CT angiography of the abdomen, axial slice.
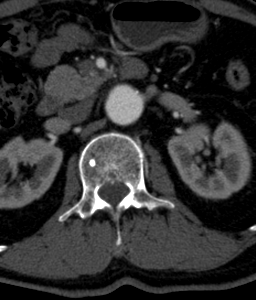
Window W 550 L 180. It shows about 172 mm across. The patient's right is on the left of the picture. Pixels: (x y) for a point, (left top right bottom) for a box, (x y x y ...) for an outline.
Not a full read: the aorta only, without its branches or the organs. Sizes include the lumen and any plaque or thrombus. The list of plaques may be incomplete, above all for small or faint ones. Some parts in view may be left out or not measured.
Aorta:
Abdominal aorta (106 85 142 123): not aneurysmal, dissected or narrowed, about 25 mm across.
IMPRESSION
No aneurysm, dissection or stenosis here.